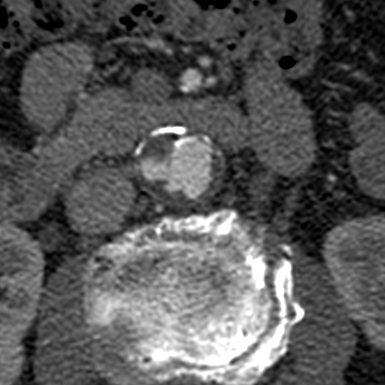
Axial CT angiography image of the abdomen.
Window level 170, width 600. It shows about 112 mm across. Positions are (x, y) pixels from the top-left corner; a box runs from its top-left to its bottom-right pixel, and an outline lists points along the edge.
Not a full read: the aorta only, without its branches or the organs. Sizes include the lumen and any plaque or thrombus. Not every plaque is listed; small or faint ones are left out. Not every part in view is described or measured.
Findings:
Abdominal aorta (136, 125)-(221, 206): wall thickened by plaque or thrombus, with at most mild narrowing of the lumen, 25 x 23 mm. Lumen: outline (191, 139) (211, 145) (207, 152) (210, 179) (196, 196) (181, 188) (169, 190) (167, 179) (149, 179) (143, 173) (141, 162) (149, 159) (156, 164) (176, 164) (176, 160) (171, 160) (173, 150) (179, 150), taking 45% of the vessel's area, near 240 HU. Non-calcified wall material: outline (162, 134) (176, 136) (170, 143) (170, 160) (156, 163) (143, 158) (148, 143), on the right anterior side; outline (148, 179) (165, 180) (169, 191) (181, 189) (187, 198) (195, 198) (195, 204) (173, 206) (157, 199) (148, 190), along the posterior wall; outline (212, 151) (221, 160) (221, 173) (214, 189) (201, 200) (198, 195) (212, 179), along the left wall. Calcified plaque: (138, 151), along the right anterior wall; (178, 130), along the anterior wall; (178, 143), along the anterior wall.
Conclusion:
Wall thickening (plaque or thrombus) of the abdominal aorta. Calcified plaque.